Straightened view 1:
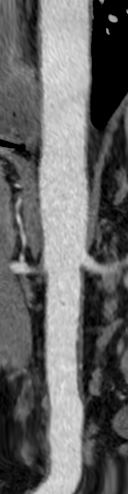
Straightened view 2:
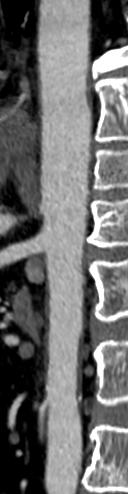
CT angiography: the aorta straightened along its center line, two perpendicular views.
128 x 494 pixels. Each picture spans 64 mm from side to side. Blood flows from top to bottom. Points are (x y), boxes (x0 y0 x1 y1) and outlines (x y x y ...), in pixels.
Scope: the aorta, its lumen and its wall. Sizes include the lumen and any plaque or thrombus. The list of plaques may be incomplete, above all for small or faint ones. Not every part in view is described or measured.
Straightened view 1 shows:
Aorta from the descending thoracic part to the abdominal part (39 0 89 493): not aneurysmal, dissected or narrowed, greatest width here about 24 mm. Non-calcified wall material: (48 459); (79 329); outline (78 336 83 341 80 352 82 355 80 374 82 399 77 389 76 341).
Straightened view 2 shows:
Aorta from the descending thoracic part to the abdominal part (38 0 92 493): no aneurysm, dissection or stenosis, greatest width here about 25 mm. Non-calcified wall material: (78 390).
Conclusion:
No aneurysm, dissection or stenosis here. Atherosclerosis, with non-calcified plaque or thrombus.